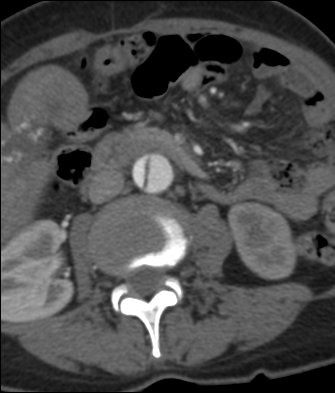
Transverse CT angiogram image through the abdomen.
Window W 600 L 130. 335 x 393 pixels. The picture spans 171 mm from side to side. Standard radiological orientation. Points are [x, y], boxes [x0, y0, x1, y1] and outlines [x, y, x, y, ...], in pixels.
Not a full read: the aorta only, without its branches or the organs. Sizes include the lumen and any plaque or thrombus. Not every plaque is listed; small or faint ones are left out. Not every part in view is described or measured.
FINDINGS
Abdominal aorta [134, 155, 172, 192]: dissected, with a true and a false lumen, measuring 20 by 19 mm. True lumen: outline [143, 156, 146, 157, 146, 162, 143, 184, 140, 186, 134, 180, 134, 165], on the right side. False lumen: outline [152, 155, 164, 157, 171, 167, 172, 173, 169, 184, 157, 192, 145, 190, 148, 184, 149, 163], along the left wall, about 250 HU.
Summary:
Dissection of the abdominal aorta.